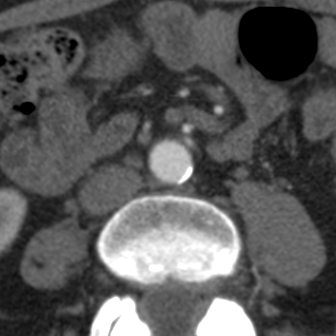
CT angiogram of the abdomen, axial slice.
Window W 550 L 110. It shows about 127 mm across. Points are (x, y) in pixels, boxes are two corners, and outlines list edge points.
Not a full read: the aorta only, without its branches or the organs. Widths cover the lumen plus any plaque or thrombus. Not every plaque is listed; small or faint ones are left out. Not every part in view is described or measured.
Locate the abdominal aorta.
(150, 143)-(192, 182).
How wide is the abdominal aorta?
17 x 14 mm.
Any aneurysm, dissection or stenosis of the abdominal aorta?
Not aneurysmal, dissected or narrowed.
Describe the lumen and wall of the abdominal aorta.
Contrast-filled lumen: about 240 HU. Wall calcification: (186, 175), on the left posterior side.